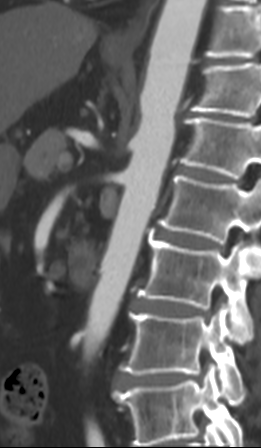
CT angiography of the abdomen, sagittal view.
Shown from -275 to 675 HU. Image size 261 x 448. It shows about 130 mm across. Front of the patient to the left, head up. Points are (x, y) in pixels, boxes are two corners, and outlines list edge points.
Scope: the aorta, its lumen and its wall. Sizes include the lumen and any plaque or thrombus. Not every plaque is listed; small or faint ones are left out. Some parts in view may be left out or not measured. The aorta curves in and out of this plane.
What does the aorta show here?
Aorta from the descending thoracic part to the abdominal part outline (168, 0) (205, 0) (175, 106) (179, 117) (154, 212) (147, 216) (112, 322) (102, 336) (104, 345) (100, 352) (86, 352) (80, 348) (89, 336) (78, 327) (90, 320) (93, 276) (102, 267) (124, 197) (124, 173) (133, 157) (129, 147) (132, 116) (141, 107) (153, 42): no aneurysm, dissection or stenosis, greatest width here about 20 mm. Non-calcified plaque or thrombus: (84, 326); (96, 280); (137, 121).